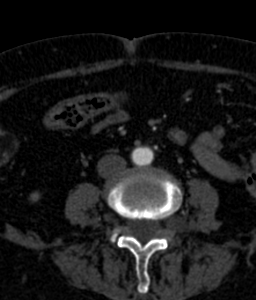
Transverse CT angiogram image through the abdomen.
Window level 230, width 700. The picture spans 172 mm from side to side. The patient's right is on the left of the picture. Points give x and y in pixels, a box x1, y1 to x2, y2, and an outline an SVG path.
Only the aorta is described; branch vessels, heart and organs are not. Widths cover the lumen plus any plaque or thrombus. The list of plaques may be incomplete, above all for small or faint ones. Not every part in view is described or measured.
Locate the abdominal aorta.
Outline M138 147H146L152 152V159L148 164L138 165L133 161L132 153Z.
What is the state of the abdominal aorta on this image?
Not aneurysmal, dissected or narrowed.
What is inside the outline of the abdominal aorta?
Lumen: near 350 HU.
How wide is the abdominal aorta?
14 x 13 mm.